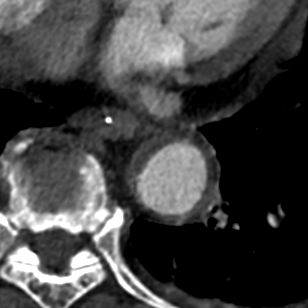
Transverse CT angiogram image through the chest.
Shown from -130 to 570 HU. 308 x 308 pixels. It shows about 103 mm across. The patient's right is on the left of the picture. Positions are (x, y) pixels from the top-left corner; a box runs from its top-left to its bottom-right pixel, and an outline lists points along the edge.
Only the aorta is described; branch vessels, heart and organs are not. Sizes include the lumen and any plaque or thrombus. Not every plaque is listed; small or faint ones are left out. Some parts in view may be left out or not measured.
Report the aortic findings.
Descending aorta (132, 137)-(217, 222): single lumen, without aneurysm or stenosis, measuring 29 by 29 mm. Lumen: (173, 179), near 320 HU. Non-calcified plaque or thrombus: outline (162, 137) (174, 137) (175, 142) (158, 150) (143, 171) (133, 176) (132, 167) (138, 155), along the right anterior wall; outline (201, 148) (211, 155) (217, 167) (217, 191) (211, 203) (186, 222) (162, 222) (150, 216) (147, 207) (158, 213) (182, 215) (202, 195) (206, 165), on the left posterior side.